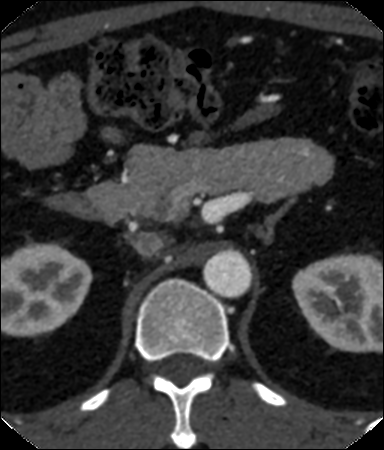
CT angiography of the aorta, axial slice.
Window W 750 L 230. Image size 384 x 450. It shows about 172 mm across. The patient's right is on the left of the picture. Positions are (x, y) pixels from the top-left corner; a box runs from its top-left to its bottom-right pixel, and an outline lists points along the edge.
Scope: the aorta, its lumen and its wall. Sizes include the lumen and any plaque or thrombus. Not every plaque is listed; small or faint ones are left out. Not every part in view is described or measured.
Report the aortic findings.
Aorta outline (222, 251) (239, 252) (248, 264) (249, 286) (237, 296) (222, 296) (215, 293) (204, 279) (207, 261): unremarkable, measuring 21 by 20 mm.